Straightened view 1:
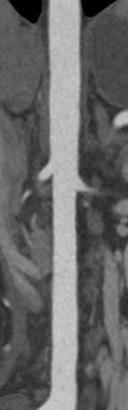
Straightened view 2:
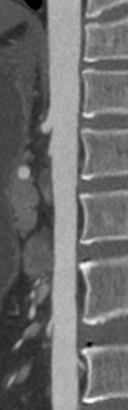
CT angiography: the aorta straightened along its center line, two perpendicular views.
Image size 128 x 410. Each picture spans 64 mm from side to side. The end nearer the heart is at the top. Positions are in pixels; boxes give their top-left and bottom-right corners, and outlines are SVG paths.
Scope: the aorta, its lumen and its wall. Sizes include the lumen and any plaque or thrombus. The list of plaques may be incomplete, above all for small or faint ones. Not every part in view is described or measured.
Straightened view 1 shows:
[{"segment": "aorta from the descending thoracic part to the abdominal part", "location": "x1=42 y1=0 x2=79 y2=409", "finding": "normal", "size": "up to about 14 mm wide on this picture"}]
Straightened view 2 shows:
[{"segment": "aorta from the descending thoracic part to the abdominal part", "location": "x1=47 y1=0 x2=79 y2=409", "finding": "unremarkable", "size": "greatest width here about 14 mm"}]
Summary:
Normal aorta here.